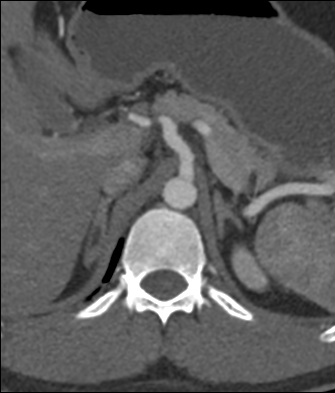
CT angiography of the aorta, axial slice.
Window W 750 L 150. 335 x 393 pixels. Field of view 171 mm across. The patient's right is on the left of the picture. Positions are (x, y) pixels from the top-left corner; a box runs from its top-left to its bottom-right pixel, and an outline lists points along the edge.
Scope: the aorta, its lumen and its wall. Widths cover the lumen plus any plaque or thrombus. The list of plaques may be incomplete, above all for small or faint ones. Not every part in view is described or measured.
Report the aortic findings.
Aorta: outline (182, 169) (189, 169) (192, 172) (195, 198) (190, 205) (174, 207) (165, 201) (164, 189) (171, 179) (179, 176)
- finding: unremarkable
- size: short axis about 16 mm (oblique cut)